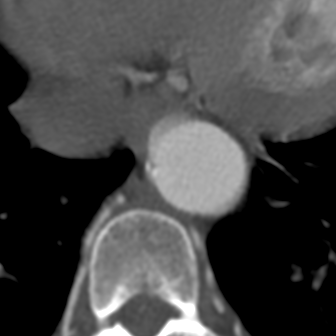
Transverse CT angiogram image through the aorta.
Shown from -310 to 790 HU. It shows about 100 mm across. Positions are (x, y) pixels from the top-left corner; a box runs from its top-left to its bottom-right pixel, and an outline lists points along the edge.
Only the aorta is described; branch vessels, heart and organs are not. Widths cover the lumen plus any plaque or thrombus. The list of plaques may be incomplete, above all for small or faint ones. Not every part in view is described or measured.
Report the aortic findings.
Aorta: (146, 124)-(241, 209)
- finding: no aneurysm, dissection or stenosis
- size: 29 x 26 mm